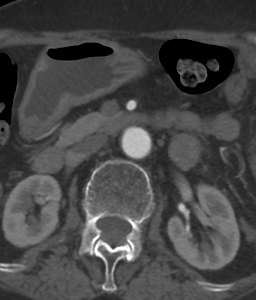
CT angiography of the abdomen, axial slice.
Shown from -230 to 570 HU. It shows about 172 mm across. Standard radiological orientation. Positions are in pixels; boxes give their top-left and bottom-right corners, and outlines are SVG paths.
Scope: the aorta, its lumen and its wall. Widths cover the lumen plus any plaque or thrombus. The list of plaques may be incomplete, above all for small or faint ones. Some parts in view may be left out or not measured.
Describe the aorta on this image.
Abdominal aorta: x1=123 y1=128 x2=149 y2=157
- finding: no aneurysm, dissection or stenosis
- size: about 19 mm across